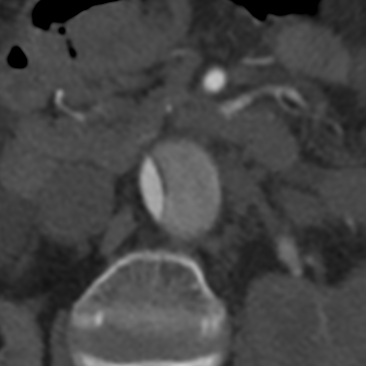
Transverse CT angiography image through the abdomen.
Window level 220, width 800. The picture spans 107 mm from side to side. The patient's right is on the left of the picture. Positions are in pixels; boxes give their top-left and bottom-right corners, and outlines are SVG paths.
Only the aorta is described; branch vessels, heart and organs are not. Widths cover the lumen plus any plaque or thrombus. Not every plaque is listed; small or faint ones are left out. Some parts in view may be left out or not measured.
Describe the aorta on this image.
Abdominal aorta x1=140 y1=143 x2=219 y2=232: dissection, short axis about 23 mm (oblique cut). True lumen: outline M149 156L167 195L171 229L147 209L142 197L140 171Z, on the right side, near 330 HU. False lumen: outline M166 143H191L201 148L217 169V209L210 223L196 232L174 229L168 202L170 176L164 168L170 160L156 156V149Z, on the left side, about 170 HU.